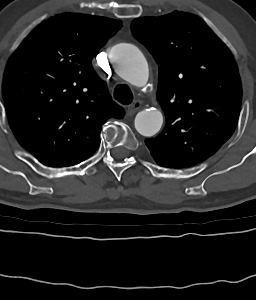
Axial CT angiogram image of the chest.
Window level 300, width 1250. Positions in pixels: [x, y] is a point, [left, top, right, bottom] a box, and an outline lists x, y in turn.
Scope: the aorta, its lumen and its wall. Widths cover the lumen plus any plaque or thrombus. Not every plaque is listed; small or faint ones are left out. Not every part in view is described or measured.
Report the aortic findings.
Ascending aorta [107, 43, 150, 89]: no aneurysm, dissection or stenosis. Patent lumen: near 500 HU. Calcified plaque: [144, 89].
Descending thoracic aorta [135, 107, 162, 135]: single lumen, without aneurysm or stenosis. Calcified plaque: [150, 109], along the anterior wall; [152, 108], along the anterior wall.